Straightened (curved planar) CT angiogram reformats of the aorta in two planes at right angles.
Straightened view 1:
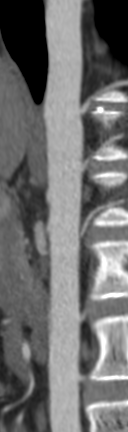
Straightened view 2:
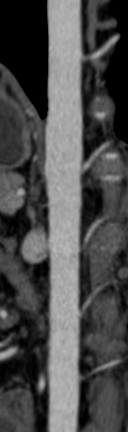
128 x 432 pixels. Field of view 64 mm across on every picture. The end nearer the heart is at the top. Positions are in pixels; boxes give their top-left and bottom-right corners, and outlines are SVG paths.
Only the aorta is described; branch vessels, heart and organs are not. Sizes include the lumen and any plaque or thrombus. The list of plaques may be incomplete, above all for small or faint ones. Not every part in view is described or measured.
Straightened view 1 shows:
Aorta from the descending thoracic part to the abdominal part outline M48 0H80L81 60L78 107L81 123V171L76 261L79 315L77 328L78 431H52L51 422L49 352L52 316V259L48 229L51 206L48 200L50 184L48 139L44 117L50 72L47 37Z: normal, greatest width here about 18 mm.
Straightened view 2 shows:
Aorta from the descending thoracic part to the abdominal part outline M48 0H79L81 57L78 87L81 147L76 272L78 287L76 307L79 315L77 317L76 368L78 378L75 431L49 430L52 261L48 246L51 228L48 180L45 169L46 127L50 108Z: unremarkable, up to about 17 mm wide on this picture.
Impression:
Normal aorta here.